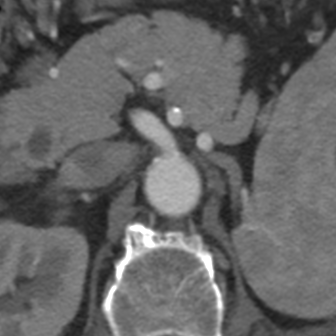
Transverse CT angiography image through the abdomen.
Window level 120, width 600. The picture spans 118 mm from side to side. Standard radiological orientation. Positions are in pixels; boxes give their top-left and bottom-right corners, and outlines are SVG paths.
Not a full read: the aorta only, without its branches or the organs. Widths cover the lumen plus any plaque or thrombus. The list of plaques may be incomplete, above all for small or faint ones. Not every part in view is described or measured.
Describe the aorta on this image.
[{"segment": "abdominal aorta", "location": "x1=145 y1=146 x2=199 y2=216", "finding": "not aneurysmal, dissected or narrowed", "size": "short axis about 19 mm (oblique cut)", "lumen": "about 230 HU"}]